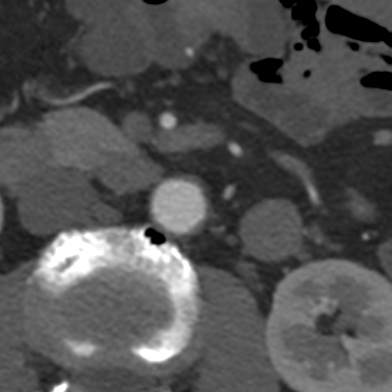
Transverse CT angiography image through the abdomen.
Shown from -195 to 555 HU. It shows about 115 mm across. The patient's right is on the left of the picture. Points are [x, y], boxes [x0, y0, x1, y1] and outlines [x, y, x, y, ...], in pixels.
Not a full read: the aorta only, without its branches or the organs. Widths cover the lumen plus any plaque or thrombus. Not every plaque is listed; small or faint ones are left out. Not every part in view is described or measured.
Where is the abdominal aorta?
[152, 180, 204, 231].
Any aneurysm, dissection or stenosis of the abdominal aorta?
Single lumen, without aneurysm or stenosis.
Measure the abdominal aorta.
Measuring 16 by 15 mm.
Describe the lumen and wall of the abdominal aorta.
Lumen: near 290 HU.